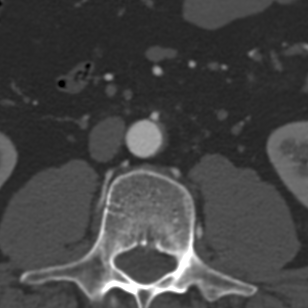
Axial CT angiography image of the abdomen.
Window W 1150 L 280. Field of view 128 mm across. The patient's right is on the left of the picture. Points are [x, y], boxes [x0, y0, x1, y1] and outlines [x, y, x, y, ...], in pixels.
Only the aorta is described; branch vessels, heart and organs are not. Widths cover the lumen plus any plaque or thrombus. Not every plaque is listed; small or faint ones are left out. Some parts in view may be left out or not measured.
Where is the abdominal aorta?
[127, 121, 161, 155].
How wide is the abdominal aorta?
Measuring 15 by 14 mm.
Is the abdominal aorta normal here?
No aneurysm, dissection or stenosis.
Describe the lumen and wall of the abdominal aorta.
Lumen: about 430 HU.